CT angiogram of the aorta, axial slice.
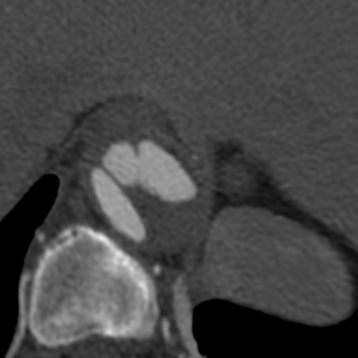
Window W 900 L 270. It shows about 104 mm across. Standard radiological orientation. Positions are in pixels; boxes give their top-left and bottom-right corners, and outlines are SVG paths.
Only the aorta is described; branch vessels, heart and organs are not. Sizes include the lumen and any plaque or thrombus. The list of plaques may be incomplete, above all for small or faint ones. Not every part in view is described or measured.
Aorta:
Aorta x1=93 y1=143 x2=207 y2=254: dissection, with two lumens, about 26 mm wide, cut at a slant. True lumen: outline M96 168L115 182L136 212L143 226L139 239L119 229L103 211L93 185Z, on the right side, about 370 HU. False lumen: outline M140 143H152L173 157L194 185V194L186 199H165L138 181L121 183L105 167L103 159L115 145H129L138 154Z, on the anterior side, about 350 HU. Non-calcified wall material: (x=173, y=227), on the left posterior side, about 40 HU.
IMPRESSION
Dissection of the aorta.